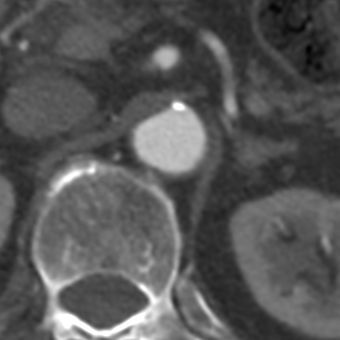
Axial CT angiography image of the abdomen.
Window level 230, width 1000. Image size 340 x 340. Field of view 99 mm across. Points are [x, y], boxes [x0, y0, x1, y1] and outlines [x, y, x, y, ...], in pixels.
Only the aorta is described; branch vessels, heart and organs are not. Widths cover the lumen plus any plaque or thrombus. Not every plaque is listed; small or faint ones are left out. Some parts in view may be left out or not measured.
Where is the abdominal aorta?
[133, 98, 206, 173].
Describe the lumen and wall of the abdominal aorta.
Contrast-filled lumen: about 460 HU. Wall calcification: [178, 106], on the anterior side.
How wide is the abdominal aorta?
About 21 mm across.
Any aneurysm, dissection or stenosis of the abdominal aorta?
No aneurysm, dissection or stenosis.